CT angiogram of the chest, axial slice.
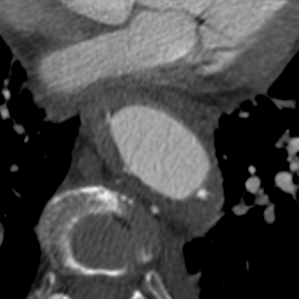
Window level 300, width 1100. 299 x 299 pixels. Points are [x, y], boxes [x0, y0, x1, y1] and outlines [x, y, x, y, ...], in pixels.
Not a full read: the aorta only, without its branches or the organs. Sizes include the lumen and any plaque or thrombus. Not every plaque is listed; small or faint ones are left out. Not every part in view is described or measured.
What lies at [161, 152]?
Patent lumen of the descending aorta.
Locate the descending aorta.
[98, 97, 217, 218].
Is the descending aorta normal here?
Non-enhancing thickening of the wall.
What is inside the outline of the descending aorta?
Patent lumen: outline [126, 107, 161, 111, 196, 139, 208, 161, 208, 169, 201, 183, 184, 198, 156, 191, 136, 175, 121, 156, 114, 132, 110, 130, 110, 119], taking 60% of the vessel's area. Wall thickening: outline [108, 132, 113, 133, 120, 156, 125, 160, 120, 167, 105, 153, 103, 137]; outline [129, 172, 143, 180, 149, 194, 161, 192, 173, 199, 184, 199, 193, 193, 200, 201, 205, 201, 207, 207, 189, 218, 163, 216, 128, 179]; outline [210, 163, 217, 167, 215, 192, 202, 185]. Wall calcification: [201, 193].